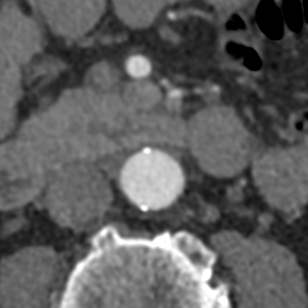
Transverse CT angiogram image through the abdomen.
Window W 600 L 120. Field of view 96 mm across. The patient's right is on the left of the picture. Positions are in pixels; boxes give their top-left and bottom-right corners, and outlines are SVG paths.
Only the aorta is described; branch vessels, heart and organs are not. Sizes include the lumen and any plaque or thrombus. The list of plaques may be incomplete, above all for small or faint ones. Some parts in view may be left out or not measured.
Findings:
Abdominal aorta x1=120 y1=149 x2=183 y2=210: not aneurysmal, dissected or narrowed, 20 x 19 mm. Wall calcification: (x=144, y=208), along the posterior wall; (x=147, y=150), on the anterior side.
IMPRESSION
No aneurysm, dissection or stenosis here. Calcified plaque.